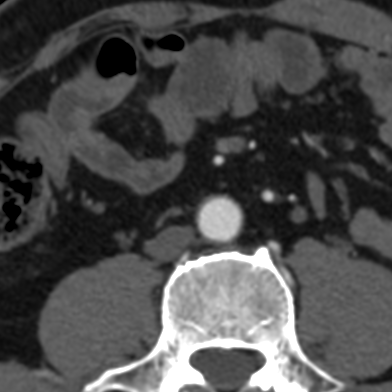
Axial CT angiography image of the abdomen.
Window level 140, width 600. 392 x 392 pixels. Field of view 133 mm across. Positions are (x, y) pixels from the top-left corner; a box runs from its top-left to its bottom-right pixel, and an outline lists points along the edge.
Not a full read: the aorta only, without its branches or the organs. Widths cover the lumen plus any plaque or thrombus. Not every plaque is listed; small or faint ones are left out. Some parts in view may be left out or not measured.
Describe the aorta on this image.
Abdominal aorta: (200, 199)-(240, 239)
- finding: unremarkable
- size: 14 x 14 mm
- patent lumen: near 300 HU